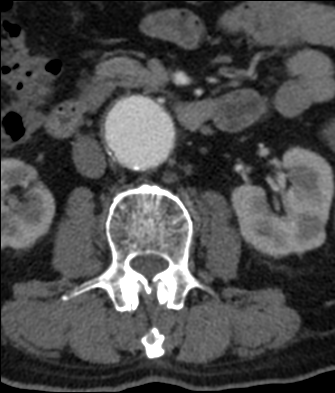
Transverse CT angiography image through the abdomen.
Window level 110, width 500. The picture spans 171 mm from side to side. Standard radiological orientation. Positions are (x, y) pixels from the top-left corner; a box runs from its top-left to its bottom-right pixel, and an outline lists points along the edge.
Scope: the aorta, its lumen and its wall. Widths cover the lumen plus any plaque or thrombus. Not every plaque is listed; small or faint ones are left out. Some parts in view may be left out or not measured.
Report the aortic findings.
Abdominal aorta (105, 96)-(173, 171): aneurysmal dilatation, diameter about 37 mm. Wall calcification: (136, 167), on the posterior side.